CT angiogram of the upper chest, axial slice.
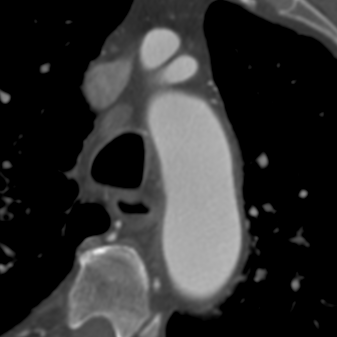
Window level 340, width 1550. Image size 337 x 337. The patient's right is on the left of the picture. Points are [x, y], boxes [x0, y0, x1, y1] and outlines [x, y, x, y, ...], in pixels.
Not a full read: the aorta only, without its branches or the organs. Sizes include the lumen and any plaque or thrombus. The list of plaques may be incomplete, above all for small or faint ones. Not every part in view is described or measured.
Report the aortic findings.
Aortic arch outline [168, 90, 201, 99, 210, 108, 220, 123, 231, 155, 240, 247, 229, 277, 207, 296, 191, 296, 182, 291, 172, 279, 163, 254, 163, 219, 168, 194, 161, 157, 149, 129, 149, 107, 159, 94]: wall partly thickened by non-enhancing material.